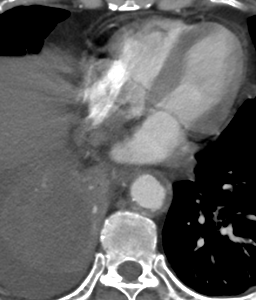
Axial CT angiogram image of the chest.
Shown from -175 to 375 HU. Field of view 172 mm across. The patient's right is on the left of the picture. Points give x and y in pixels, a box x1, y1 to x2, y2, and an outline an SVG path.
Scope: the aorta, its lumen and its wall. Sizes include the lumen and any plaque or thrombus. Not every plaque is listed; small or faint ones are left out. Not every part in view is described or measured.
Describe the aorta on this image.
Descending thoracic aorta x1=127 y1=170 x2=171 y2=213: no aneurysm, dissection or stenosis, about 29 mm across. Lumen: (x=147, y=192). Non-calcified plaque or thrombus: (x=168, y=191), nearly circumferential, near 40 HU.